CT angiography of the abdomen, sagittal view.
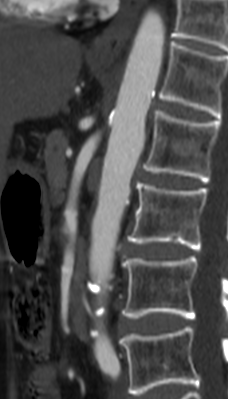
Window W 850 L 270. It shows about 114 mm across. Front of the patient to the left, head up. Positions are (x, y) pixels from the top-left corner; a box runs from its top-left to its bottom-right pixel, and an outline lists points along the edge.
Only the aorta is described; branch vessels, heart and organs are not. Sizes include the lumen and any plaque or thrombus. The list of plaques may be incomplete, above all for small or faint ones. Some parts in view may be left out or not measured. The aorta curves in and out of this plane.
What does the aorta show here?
Aorta from the descending thoracic part to the abdominal part: outline (152, 12) (168, 17) (160, 21) (153, 100) (129, 176) (130, 200) (117, 224) (113, 275) (105, 279) (111, 287) (94, 295) (87, 284) (96, 277) (91, 256) (99, 176) (144, 22) (136, 19)
- finding: no aneurysm, dissection or stenosis
- size: greatest width here about 16 mm
- non-calcified plaque or thrombus: (162, 17), about 70 HU
- calcified plaque: (94, 288)